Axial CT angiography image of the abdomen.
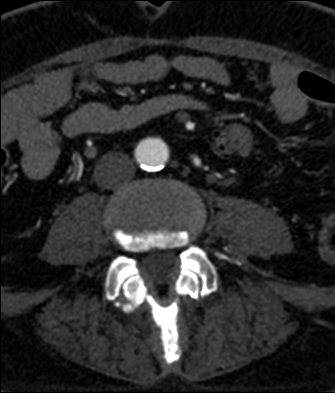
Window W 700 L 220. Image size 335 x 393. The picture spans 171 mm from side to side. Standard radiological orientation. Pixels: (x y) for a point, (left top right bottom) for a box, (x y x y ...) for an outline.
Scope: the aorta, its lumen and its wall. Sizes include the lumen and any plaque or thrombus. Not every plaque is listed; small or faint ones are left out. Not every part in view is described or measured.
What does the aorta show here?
Abdominal aorta: (136 139 167 171)
- finding: no aneurysm, dissection or stenosis
- size: measuring 18 by 16 mm
- patent lumen: (152 152)
- calcified plaque: (148 168), on the posterior side